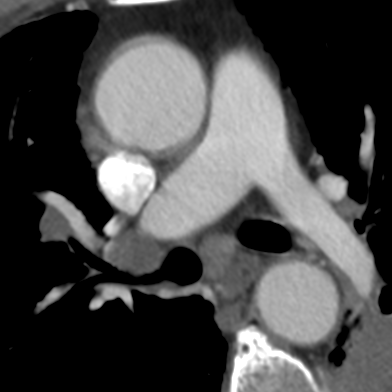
CT angiography of the chest, axial slice.
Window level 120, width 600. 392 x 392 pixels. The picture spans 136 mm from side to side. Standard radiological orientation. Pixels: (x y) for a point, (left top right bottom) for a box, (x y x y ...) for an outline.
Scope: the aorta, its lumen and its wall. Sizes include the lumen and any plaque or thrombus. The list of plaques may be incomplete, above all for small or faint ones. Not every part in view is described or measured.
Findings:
Ascending aorta (95 43 204 150): borderline in width, below aneurysm size; no dissection or stenosis, diameter about 38 mm. Lumen: near 240 HU.
Descending aorta (252 263 336 342): no aneurysm, dissection or stenosis, measuring 30 by 27 mm. Lumen: about 220 HU. Non-calcified wall material: (256 311), on the right side.
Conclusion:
Borderline calibre of the ascending aorta. Atherosclerosis, with non-calcified plaque or thrombus.